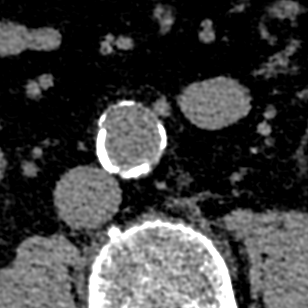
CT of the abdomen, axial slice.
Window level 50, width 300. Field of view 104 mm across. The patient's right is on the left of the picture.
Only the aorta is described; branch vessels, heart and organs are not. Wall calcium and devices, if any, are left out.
The image passes through the abdominal aorta.
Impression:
No intravenous contrast. The aortic blood measures about 50 HU. No significant aortic disease.